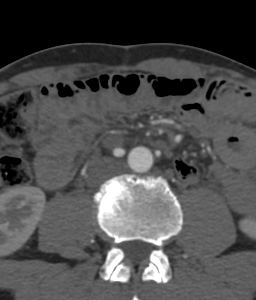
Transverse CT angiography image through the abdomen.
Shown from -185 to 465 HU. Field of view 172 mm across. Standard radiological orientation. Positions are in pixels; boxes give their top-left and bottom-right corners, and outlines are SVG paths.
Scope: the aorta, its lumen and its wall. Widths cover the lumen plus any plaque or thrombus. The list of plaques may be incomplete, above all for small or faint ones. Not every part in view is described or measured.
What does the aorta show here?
Abdominal aorta: x1=129 y1=148 x2=151 y2=171
- finding: normal
- size: about 16 mm across